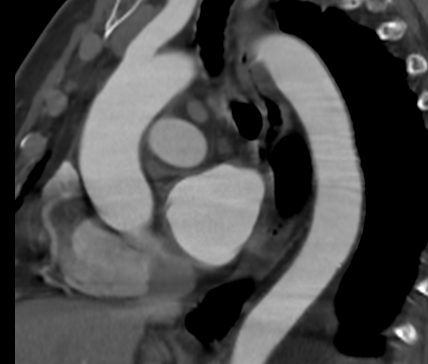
CT angiography, oblique sagittal view along the aortic arch.
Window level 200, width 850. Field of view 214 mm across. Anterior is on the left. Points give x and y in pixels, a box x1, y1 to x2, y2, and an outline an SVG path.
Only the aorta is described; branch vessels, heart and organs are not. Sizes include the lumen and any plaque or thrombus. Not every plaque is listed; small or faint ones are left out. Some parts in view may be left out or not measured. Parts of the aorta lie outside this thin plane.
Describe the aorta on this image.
Ascending aorta: outline M145 50H157L161 55L180 52L192 63L194 71L186 86L168 99L140 132L137 161L144 181H84L79 166L82 139L94 100L119 68L124 55Z
- finding: no aneurysm, dissection or stenosis
- size: greatest width here about 29 mm
Aorta from the arch to the diaphragm: outline M271 37H286L311 52L339 95L361 186V200L346 254L313 301L271 347L262 363H231L247 317L302 256L320 203L317 201L320 196L318 164L309 130L295 105L280 88L277 76L260 56V45Z
- finding: no aneurysm, dissection or stenosis
- size: greatest width here about 22 mm